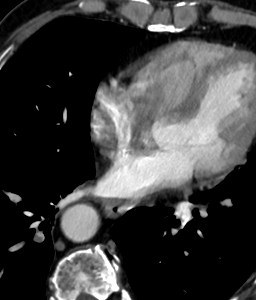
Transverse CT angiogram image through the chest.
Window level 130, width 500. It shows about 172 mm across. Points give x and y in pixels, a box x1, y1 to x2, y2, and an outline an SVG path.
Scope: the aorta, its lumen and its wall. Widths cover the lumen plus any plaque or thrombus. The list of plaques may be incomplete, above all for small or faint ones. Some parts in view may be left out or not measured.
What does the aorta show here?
Descending thoracic aorta outline M77 204H86L92 207L98 216V224L95 232L89 238L82 241H74L69 238L61 226L64 212L69 207Z: not aneurysmal, dissected or narrowed, diameter about 25 mm. Contrast-filled lumen: about 230 HU.